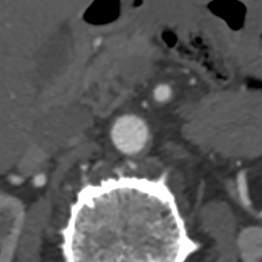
Transverse CT angiography image through the abdomen.
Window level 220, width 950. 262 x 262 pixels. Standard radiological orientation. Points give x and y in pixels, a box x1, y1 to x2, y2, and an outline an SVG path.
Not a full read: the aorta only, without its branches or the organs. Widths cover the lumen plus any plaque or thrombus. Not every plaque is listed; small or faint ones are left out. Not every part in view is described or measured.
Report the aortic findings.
[{"segment": "abdominal aorta", "location": "outline M123 117L139 119L145 127V145L137 151H123L113 140V127Z", "finding": "no aneurysm, dissection or stenosis", "contrast-filled lumen": "near 400 HU"}]